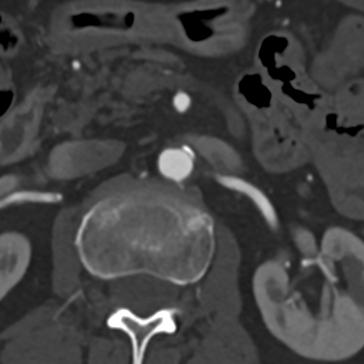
Axial CT angiogram image of the abdomen.
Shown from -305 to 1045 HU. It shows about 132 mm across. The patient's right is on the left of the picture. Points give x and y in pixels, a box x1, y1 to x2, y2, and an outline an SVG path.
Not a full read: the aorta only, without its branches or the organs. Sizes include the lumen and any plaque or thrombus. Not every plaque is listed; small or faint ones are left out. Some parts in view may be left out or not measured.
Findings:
Abdominal aorta x1=158 y1=145 x2=194 y2=180: not aneurysmal, dissected or narrowed, measuring 15 by 13 mm. Patent lumen: about 710 HU. Calcified plaque: (x=187, y=149), along the left anterior wall.
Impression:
No aneurysm, dissection or stenosis here. Atherosclerosis, with calcified plaque.